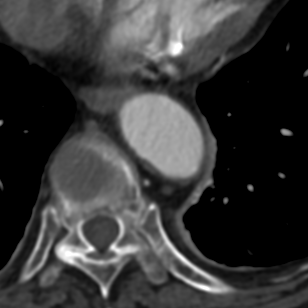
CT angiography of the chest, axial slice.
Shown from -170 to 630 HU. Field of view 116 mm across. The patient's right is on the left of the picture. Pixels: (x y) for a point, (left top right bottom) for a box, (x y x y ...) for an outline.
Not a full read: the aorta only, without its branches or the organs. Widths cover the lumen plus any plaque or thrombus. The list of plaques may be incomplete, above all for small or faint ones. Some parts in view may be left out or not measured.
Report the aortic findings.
[{"segment": "descending thoracic aorta", "location": "outline (144 95 168 98 194 122 206 155 206 163 197 179 185 184 165 179 149 168 129 143 122 127 122 109 133 98)", "finding": "no aneurysm, dissection or stenosis", "size": "short axis about 25 mm (oblique cut)", "lumen": "about 340 HU", "non-calcified plaque or thrombus": "outline (203 154 206 155 206 163 197 179 177 184 164 178 165 175 190 175 197 169), along the left posterior wall"}]